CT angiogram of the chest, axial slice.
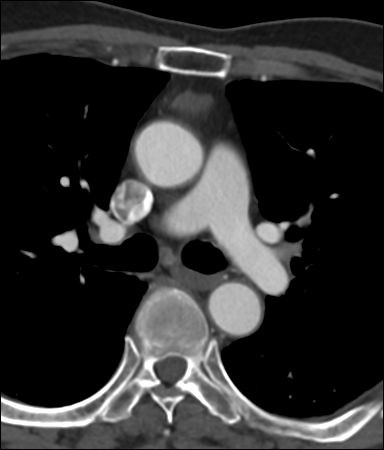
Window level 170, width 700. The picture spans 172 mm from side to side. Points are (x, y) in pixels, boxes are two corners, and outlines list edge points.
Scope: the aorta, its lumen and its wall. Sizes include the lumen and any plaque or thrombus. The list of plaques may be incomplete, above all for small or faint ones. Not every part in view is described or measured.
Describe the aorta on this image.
Ascending aorta: (137, 125)-(200, 185)
- finding: not aneurysmal, dissected or narrowed
- size: 29 x 27 mm
- lumen: about 340 HU
Descending thoracic aorta: (210, 284)-(258, 332)
- finding: single lumen, without aneurysm or stenosis
- size: about 22 mm across